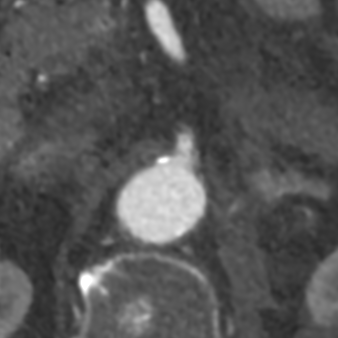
Axial CT angiography image of the aorta.
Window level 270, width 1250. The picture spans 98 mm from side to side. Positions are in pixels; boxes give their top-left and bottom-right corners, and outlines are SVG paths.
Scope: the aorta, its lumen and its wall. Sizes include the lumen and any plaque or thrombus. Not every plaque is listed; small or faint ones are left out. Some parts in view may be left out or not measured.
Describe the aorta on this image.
Aorta: x1=116 y1=153 x2=205 y2=242
- finding: single lumen, without aneurysm or stenosis
- size: short axis about 24 mm (oblique cut)
- wall calcification: (x=163, y=160), along the anterior wall